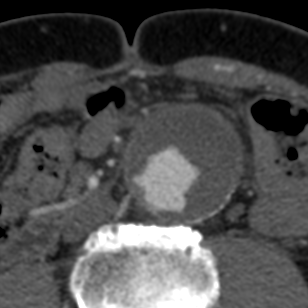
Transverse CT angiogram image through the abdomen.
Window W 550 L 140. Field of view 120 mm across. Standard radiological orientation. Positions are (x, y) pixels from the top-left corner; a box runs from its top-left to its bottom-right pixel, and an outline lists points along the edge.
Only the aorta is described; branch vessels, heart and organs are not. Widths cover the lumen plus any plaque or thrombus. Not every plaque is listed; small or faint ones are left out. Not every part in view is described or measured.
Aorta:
Abdominal aorta outline (171, 103) (198, 103) (212, 108) (231, 124) (242, 143) (243, 176) (240, 186) (221, 210) (202, 222) (160, 217) (138, 200) (126, 176) (126, 148) (131, 134) (147, 115): aneurysmal dilatation, about 47 mm across. Lumen: outline (171, 148) (175, 148) (197, 172) (183, 191) (185, 203) (180, 210) (155, 208) (145, 198) (145, 188) (134, 180) (145, 172) (153, 155), on the right posterior side. Non-calcified plaque or thrombus: (207, 141), nearly circumferential.
Conclusion:
Aneurysm of the abdominal aorta. Non-calcified plaque or thrombus.